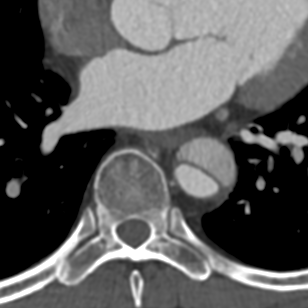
CT angiogram of the chest, axial slice.
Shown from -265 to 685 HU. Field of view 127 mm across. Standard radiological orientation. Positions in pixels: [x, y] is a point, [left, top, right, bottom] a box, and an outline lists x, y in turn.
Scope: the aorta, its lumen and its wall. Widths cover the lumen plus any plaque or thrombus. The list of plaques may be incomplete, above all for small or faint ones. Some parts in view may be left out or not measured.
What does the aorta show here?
Descending aorta [176, 139, 233, 196]: dissection, with two lumens, measuring 25 by 24 mm. True lumen: [195, 183], on the right posterior side. False lumen: outline [193, 139, 217, 140, 228, 150, 233, 161, 233, 180, 228, 185, 223, 185, 194, 162, 179, 159, 180, 147], on the left anterior side, about 290 HU.